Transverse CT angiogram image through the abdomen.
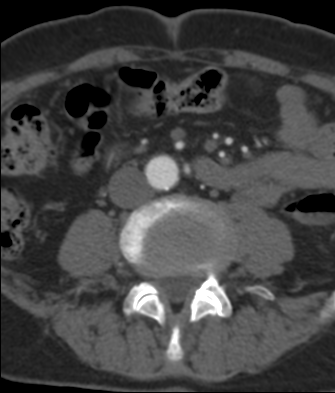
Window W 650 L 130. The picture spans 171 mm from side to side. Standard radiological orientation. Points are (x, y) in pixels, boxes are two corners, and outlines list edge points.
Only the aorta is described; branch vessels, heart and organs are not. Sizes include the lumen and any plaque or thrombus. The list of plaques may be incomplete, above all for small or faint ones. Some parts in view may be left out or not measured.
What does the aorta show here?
Abdominal aorta: (147, 156)-(177, 189)
- finding: no aneurysm, dissection or stenosis
- size: diameter about 17 mm
- lumen: about 270 HU